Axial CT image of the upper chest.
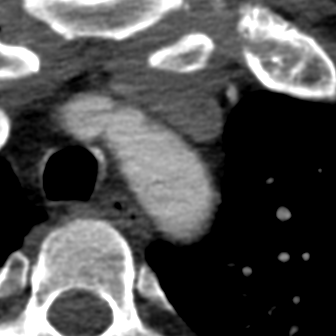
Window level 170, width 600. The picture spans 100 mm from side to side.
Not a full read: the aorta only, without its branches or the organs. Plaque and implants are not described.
The image passes through the aortic arch.
Summary:
Contrast-enhanced, arterial phase. The aortic blood measures about 250 HU. Normal aorta.